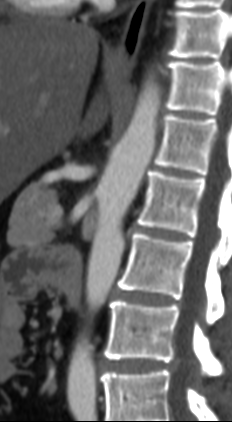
CT angiography of the abdomen, sagittal view.
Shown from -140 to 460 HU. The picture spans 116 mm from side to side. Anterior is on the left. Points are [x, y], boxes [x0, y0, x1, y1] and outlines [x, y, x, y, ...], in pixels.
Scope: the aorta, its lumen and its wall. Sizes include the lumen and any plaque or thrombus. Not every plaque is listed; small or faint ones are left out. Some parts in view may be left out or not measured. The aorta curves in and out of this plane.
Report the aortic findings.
Aorta from the diaphragm to the abdominal part outline [147, 83, 154, 83, 159, 95, 159, 106, 155, 117, 154, 148, 135, 194, 120, 221, 123, 249, 113, 282, 101, 304, 89, 306, 87, 294, 89, 260, 98, 222, 98, 202, 93, 193, 104, 174, 113, 148, 131, 123, 140, 95]: unremarkable, greatest width here about 19 mm.
Abdominal aorta outline [82, 340, 86, 340, 91, 348, 89, 356, 95, 373, 96, 420, 77, 420, 69, 404, 69, 368, 77, 345]: normal, greatest width here about 14 mm.